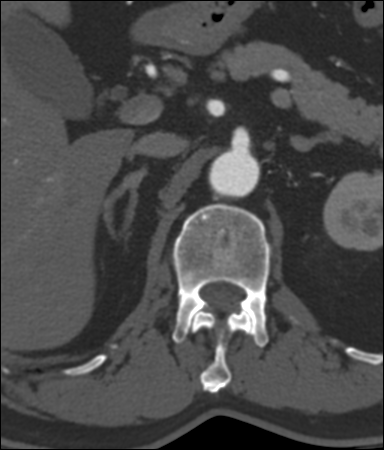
CT angiogram of the aorta, axial slice.
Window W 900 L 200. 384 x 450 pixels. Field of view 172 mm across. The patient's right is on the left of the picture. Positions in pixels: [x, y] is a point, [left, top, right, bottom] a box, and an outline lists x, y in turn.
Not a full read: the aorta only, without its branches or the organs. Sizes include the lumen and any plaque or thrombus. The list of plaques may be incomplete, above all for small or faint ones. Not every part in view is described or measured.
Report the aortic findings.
Aorta: outline [231, 150, 247, 152, 257, 164, 257, 180, 254, 186, 242, 195, 222, 194, 213, 188, 210, 180, 215, 160]
- finding: not aneurysmal, dissected or narrowed
- size: about 21 mm across